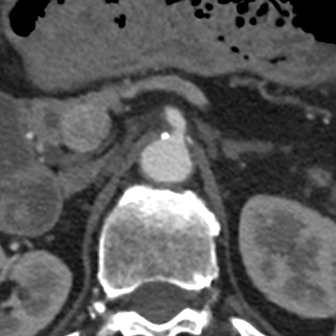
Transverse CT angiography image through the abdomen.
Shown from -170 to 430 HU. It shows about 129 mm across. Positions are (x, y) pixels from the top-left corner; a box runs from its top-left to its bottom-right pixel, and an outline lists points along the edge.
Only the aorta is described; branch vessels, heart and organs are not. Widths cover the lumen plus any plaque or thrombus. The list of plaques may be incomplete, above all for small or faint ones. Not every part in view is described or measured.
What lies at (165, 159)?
Contrast-filled lumen of the abdominal aorta.
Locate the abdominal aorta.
(143, 140)-(189, 181).
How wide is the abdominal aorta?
About 17 mm across.
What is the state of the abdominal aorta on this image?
No aneurysm, dissection or stenosis.
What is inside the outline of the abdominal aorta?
Contrast-filled lumen: near 260 HU.